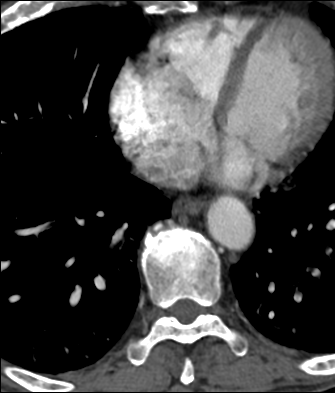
Transverse CT angiography image through the chest.
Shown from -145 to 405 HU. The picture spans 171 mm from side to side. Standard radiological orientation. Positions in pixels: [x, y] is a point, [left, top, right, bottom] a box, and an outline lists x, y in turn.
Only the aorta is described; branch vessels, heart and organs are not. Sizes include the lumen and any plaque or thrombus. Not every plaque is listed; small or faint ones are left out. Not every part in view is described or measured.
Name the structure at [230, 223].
Contrast-filled lumen of the descending thoracic aorta.
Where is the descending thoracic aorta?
[206, 198, 256, 247].
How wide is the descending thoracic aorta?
28 x 23 mm.
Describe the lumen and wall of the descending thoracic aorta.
Contrast-filled lumen: near 240 HU.
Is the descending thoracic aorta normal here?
Not aneurysmal, dissected or narrowed.